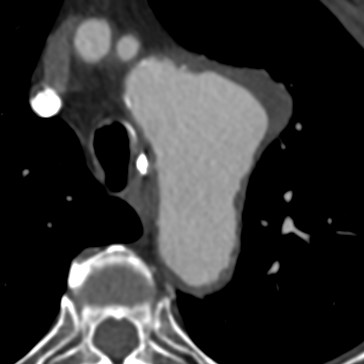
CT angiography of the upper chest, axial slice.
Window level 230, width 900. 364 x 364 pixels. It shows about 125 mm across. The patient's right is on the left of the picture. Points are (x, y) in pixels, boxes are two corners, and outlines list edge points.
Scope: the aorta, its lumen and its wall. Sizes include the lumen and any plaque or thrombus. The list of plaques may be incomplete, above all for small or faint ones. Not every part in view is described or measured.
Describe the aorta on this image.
Aortic arch (117, 39)-(289, 291): aneurysmal dilatation, seen along its length, about 45 mm in width. Contrast-filled lumen: outline (157, 59) (168, 59) (178, 69) (185, 65) (191, 72) (211, 71) (242, 86) (268, 120) (233, 197) (235, 244) (229, 264) (216, 280) (202, 285) (184, 282) (160, 254) (156, 154) (131, 114) (133, 98) (125, 88) (127, 75) (139, 61) (147, 67), about 340 HU. Non-calcified plaque or thrombus: (153, 205); (185, 58); (274, 101). Wall calcification: (128, 102); (132, 132); (141, 165).